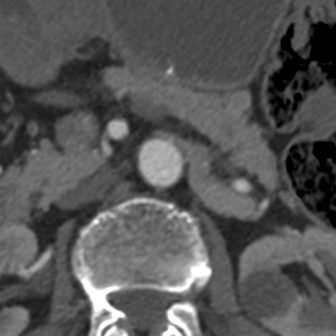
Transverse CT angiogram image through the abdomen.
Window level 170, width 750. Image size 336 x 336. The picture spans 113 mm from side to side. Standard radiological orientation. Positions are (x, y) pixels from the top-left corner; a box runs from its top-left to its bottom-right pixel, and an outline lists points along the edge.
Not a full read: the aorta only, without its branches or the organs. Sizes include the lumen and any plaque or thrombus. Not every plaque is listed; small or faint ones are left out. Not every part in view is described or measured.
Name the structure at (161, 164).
Contrast-filled lumen of the abdominal aorta.
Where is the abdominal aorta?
(142, 143)-(179, 183).
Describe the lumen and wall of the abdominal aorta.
Contrast-filled lumen: about 300 HU.
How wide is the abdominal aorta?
15 x 13 mm.
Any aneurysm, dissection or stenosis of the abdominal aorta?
Single lumen, without aneurysm or stenosis.